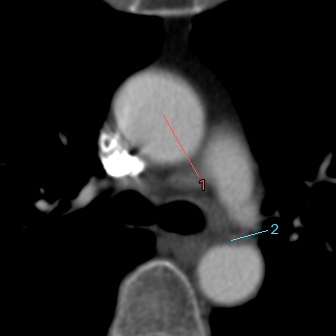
CT angiography of the chest, axial slice.
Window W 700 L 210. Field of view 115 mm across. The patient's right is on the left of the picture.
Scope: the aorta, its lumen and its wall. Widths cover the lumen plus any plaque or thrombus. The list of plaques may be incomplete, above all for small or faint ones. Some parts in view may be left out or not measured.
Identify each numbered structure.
1. Patent lumen of the ascending aorta.
2. Non-calcified wall material in the descending thoracic aorta.
No aneurysm, dissection or stenosis here. Atherosclerosis, with non-calcified plaque or thrombus.